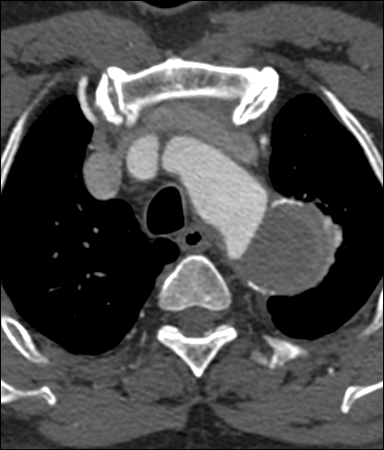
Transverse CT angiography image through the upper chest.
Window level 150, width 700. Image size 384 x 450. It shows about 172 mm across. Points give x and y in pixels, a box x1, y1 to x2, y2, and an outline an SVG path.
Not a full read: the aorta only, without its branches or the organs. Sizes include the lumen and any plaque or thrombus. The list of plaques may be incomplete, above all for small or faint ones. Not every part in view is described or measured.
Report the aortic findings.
Aortic arch: outline M139 131L153 132L162 141L174 135L206 138L266 189L267 204L275 212L313 203L329 242L320 276L296 288H267L246 278L240 263L222 248L218 230L195 212L180 179L171 171L147 176L140 169L131 155V138Z
- finding: partly aneurysmal
- size: seen along its length, about 34 mm in width
- contrast-filled lumen: outline M174 135H189L202 139L207 144L211 142L217 149H223L226 155L266 189L264 217L240 258L227 256L223 237L215 227L207 224L195 212L180 177L162 167L161 156L167 142Z
- non-calcified plaque or thrombus: outline M303 203H313L318 208L323 222L321 228L329 242V257L320 276L296 288H267L246 278L242 274V262L258 236L266 216L273 212L290 213L295 206L300 207Z, near 50 HU